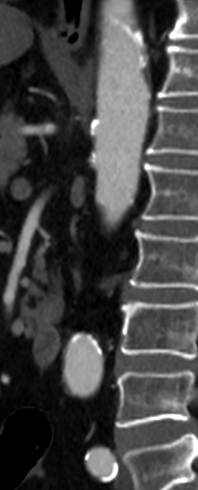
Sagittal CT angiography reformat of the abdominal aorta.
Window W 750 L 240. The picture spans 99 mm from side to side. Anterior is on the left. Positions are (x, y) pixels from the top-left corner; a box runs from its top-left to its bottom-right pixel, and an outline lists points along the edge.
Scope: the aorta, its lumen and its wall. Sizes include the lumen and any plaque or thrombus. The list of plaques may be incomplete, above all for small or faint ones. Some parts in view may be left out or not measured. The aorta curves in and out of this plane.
Aorta:
Aorta from the descending thoracic part to the abdominal part outline (109, 0) (131, 3) (129, 17) (139, 25) (141, 45) (148, 53) (150, 87) (135, 188) (131, 203) (119, 217) (109, 217) (108, 208) (98, 201) (99, 173) (89, 161) (96, 150) (90, 125) (99, 116) (96, 35) (98, 25) (105, 23): no aneurysm, dissection or stenosis, greatest width here about 25 mm. Non-calcified plaque or thrombus: outline (99, 25) (104, 26) (101, 57) (98, 56) (96, 46); (144, 71). Calcified plaque: (94, 123); (94, 156); (137, 35).
Abdominal aorta outline (77, 333) (94, 337) (102, 350) (102, 377) (92, 394) (70, 394) (63, 380) (64, 354) (71, 337): no aneurysm, dissection or stenosis, up to about 20 mm wide on this picture. Calcified plaque: (75, 338); (99, 351).
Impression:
No aneurysm, dissection or stenosis here. Atherosclerosis, with calcified and non-calcified wall material.